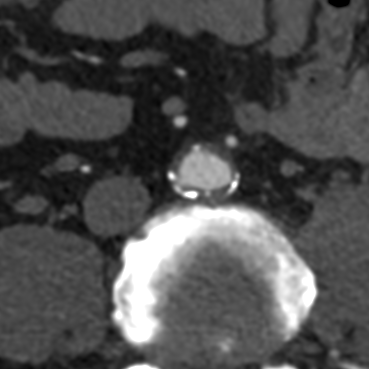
CT angiogram of the abdomen, axial slice.
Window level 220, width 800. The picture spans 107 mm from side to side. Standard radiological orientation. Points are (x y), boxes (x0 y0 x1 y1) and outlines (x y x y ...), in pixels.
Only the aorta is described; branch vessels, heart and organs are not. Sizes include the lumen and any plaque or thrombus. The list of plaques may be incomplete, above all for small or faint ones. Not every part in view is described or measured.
Aorta:
Abdominal aorta outline (197 141 215 141 225 146 236 162 236 181 215 202 196 202 182 195 171 181 171 169 180 153): single lumen, without aneurysm or stenosis, 19 x 18 mm. Contrast-filled lumen: outline (194 146 227 162 236 181 213 188 209 194 194 186 175 188 173 173), near 350 HU. Non-calcified plaque or thrombus: (217 194), on the left posterior side; outline (200 141 225 146 232 153 232 161 201 149), on the left anterior side.
Conclusion:
No aneurysm, dissection or stenosis here. Atherosclerosis, with non-calcified plaque or thrombus.